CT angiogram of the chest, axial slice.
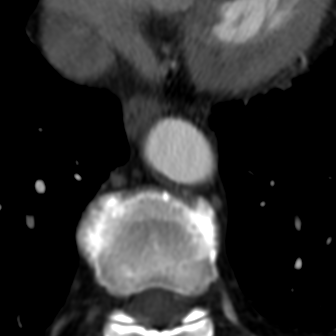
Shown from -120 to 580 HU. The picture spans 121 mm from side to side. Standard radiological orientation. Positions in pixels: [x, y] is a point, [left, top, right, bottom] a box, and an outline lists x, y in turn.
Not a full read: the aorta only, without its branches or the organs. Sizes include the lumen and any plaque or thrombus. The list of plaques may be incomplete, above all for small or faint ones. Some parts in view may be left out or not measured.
FINDINGS
Descending thoracic aorta outline [163, 121, 186, 123, 205, 140, 210, 168, 203, 177, 178, 181, 148, 158, 148, 138]: single lumen, without aneurysm or stenosis, short axis about 20 mm (oblique cut). Lumen: near 350 HU.
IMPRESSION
No aneurysm, dissection or stenosis here.